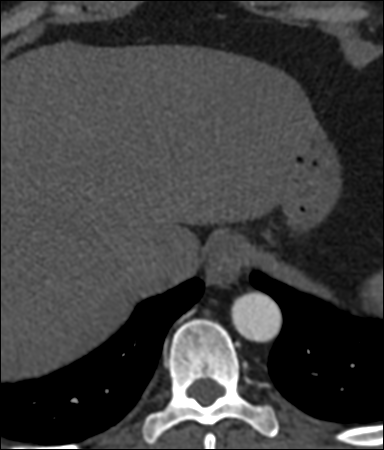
Transverse CT angiogram image through the aorta.
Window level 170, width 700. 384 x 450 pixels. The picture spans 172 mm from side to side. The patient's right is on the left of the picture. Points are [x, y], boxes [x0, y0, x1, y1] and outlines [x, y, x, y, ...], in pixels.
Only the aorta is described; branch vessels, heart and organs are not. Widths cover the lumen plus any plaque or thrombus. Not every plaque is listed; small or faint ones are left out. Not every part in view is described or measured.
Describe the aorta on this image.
Aorta: outline [249, 294, 267, 297, 278, 309, 278, 327, 269, 338, 249, 338, 241, 333, 234, 323, 233, 307, 242, 297]
- finding: unremarkable
- size: about 21 mm across